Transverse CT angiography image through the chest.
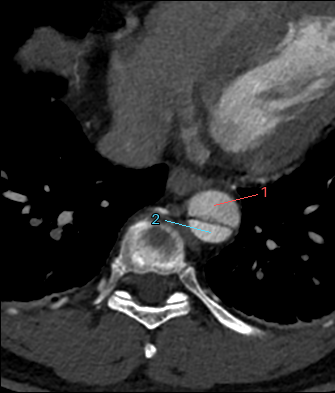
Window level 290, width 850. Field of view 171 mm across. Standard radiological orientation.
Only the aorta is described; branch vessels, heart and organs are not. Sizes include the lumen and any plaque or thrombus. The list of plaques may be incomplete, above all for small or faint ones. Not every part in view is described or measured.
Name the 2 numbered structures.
1. False lumen of the descending thoracic aorta.
2. True lumen of the descending thoracic aorta.
Dissection of the descending thoracic aorta.